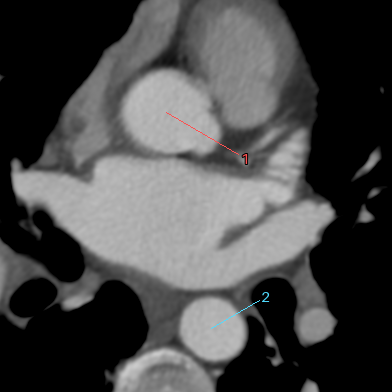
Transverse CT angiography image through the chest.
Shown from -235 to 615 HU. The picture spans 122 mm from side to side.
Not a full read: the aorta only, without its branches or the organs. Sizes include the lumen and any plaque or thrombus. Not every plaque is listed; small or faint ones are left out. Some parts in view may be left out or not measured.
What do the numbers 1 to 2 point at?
1. Contrast-filled lumen of the proximal ascending aorta.
2. Contrast-filled lumen of the descending aorta.
Normal aorta here.